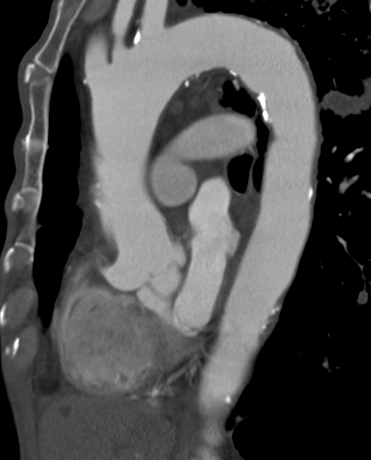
Oblique sagittal (candy-cane) CT angiogram reformat of the thoracic aorta.
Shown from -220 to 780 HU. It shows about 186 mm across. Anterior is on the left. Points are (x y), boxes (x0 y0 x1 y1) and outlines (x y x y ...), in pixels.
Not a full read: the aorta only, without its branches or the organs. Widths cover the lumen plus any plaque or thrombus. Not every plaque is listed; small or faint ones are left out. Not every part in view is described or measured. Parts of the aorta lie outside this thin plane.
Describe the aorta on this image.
Aorta from the ascending part to the descending thoracic part (84 15 316 413): borderline in width in the ascending part, below aneurysm size; no dissection or stenosis, greatest width here about 39 mm. Wall calcification: (137 38); (186 83); (234 73); (265 114); (310 193).